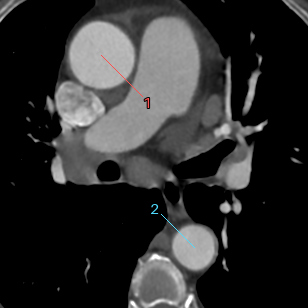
Transverse CT angiogram image through the chest.
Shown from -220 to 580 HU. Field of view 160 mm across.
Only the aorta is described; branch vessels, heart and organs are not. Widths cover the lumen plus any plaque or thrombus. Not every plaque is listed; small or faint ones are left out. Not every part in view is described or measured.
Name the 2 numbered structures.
1. Patent lumen of the proximal ascending aorta.
2. Patent lumen of the descending aorta.
No aneurysm, dissection or stenosis here.